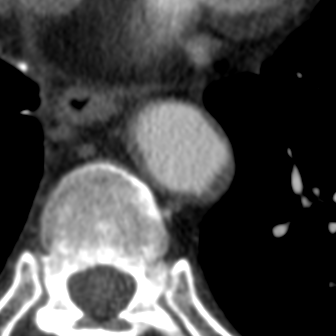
Transverse CT angiogram image through the chest.
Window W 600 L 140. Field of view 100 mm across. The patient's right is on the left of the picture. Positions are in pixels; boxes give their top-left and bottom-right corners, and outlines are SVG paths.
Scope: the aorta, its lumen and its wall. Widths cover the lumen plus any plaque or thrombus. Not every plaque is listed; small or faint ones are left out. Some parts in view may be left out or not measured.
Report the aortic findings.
[{"segment": "descending thoracic aorta", "location": "x1=129 y1=97 x2=239 y2=202", "finding": "not aneurysmal, dissected or narrowed", "size": "about 26 mm wide, cut at a slant", "patent lumen": "outline M160 103H183L197 110L228 152L219 172L199 194L173 191L147 169L136 140L142 125L138 116L148 106Z", "non-calcified plaque or thrombus": "(x=136, y=153), on the right side; (x=223, y=180), on the left posterior side"}]